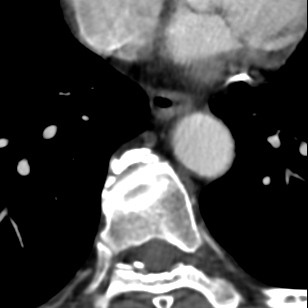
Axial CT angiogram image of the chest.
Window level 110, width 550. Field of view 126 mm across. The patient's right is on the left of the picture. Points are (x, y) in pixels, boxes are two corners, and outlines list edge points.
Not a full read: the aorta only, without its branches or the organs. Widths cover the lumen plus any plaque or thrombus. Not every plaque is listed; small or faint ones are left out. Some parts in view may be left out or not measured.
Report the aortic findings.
Descending thoracic aorta (175, 113)-(231, 176): not aneurysmal, dissected or narrowed, 27 x 23 mm. Patent lumen: near 250 HU.